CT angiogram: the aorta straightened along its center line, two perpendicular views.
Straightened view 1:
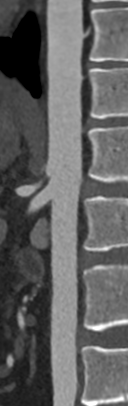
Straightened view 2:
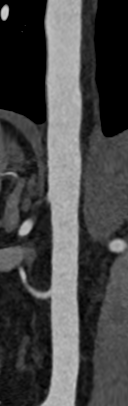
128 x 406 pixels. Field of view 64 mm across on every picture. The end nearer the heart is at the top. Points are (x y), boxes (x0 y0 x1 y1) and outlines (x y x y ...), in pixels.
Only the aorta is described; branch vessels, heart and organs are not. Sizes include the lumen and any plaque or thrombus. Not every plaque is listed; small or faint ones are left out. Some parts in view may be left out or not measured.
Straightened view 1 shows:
Aorta from the descending thoracic part to the abdominal part outline (49 0 80 0 83 34 78 94 80 183 74 227 76 387 72 405 55 405 53 399 53 204 44 195 49 183 46 168 50 149): unremarkable, up to about 17 mm wide on this picture.
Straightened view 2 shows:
Aorta from the descending thoracic part to the abdominal part outline (49 0 80 0 80 173 75 284 78 368 72 405 42 405 49 396 54 358 50 292 54 241 52 207 48 199 47 147 50 106 46 20): unremarkable, up to about 17 mm wide on this picture.
Impression:
Normal aorta here.